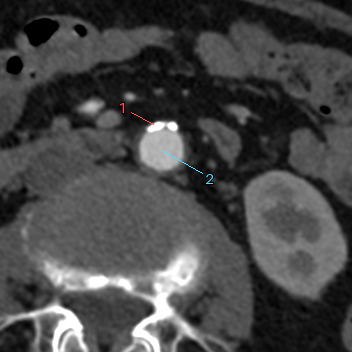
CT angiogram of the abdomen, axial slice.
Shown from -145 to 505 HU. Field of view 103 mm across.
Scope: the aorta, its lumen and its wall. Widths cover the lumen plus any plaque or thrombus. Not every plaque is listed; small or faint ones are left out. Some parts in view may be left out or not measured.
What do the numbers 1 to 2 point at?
1. Wall calcification in the abdominal aorta.
2. Lumen of the abdominal aorta.
No aneurysm, dissection or stenosis here. Atherosclerosis, with aortic wall calcification.